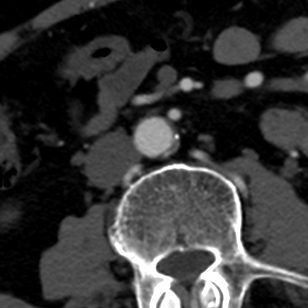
Transverse CT angiogram image through the abdomen.
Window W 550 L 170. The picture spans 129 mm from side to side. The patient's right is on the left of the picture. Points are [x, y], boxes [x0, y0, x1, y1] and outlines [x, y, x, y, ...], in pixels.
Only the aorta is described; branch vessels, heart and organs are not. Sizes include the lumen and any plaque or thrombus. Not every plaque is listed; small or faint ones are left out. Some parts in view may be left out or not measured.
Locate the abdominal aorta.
Outline [151, 117, 167, 117, 177, 129, 177, 151, 172, 156, 148, 156, 136, 148, 136, 127, 144, 119].
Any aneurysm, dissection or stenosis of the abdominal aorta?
No aneurysm, dissection or stenosis.
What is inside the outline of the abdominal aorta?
Lumen: near 250 HU. Non-calcified plaque or thrombus: [174, 150], on the left posterior side, near 80 HU.
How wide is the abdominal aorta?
20 x 17 mm.